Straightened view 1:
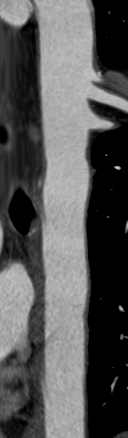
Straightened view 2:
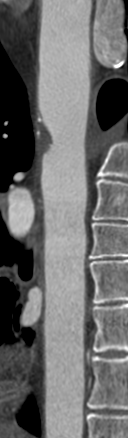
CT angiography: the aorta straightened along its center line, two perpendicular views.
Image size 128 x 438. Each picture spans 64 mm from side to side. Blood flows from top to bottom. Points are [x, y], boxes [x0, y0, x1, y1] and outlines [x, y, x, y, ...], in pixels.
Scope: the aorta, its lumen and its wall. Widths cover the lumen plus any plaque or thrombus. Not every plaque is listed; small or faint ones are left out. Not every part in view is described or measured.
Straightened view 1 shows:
Aorta from the ascending part to the descending thoracic part [34, 0, 101, 437]: single lumen, without aneurysm or stenosis, up to about 26 mm wide on this picture.
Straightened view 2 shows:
Aorta from the ascending part to the descending thoracic part [36, 0, 90, 437]: single lumen, without aneurysm or stenosis, greatest width here about 26 mm. Non-calcified plaque or thrombus: [45, 142].
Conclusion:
No aneurysm, dissection or stenosis here. Non-calcified plaque or thrombus.